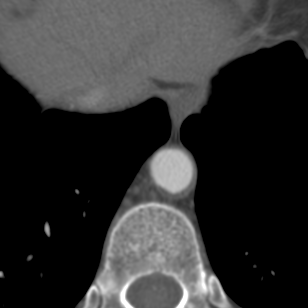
CT angiogram of the aorta, axial slice.
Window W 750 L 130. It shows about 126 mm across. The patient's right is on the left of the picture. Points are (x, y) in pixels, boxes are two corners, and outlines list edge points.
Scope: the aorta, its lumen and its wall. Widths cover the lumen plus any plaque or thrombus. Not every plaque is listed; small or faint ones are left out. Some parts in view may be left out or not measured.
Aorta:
Aorta outline (161, 151) (182, 152) (196, 171) (196, 180) (187, 194) (164, 195) (161, 192) (152, 175) (152, 161): not aneurysmal, dissected or narrowed, 20 x 17 mm. Patent lumen: near 300 HU. Non-calcified plaque or thrombus: outline (193, 169) (196, 171) (196, 180) (191, 190) (187, 194) (177, 195) (190, 182), on the left posterior side, near 60 HU.
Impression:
No aneurysm, dissection or stenosis here. Atherosclerosis, with non-calcified plaque or thrombus.